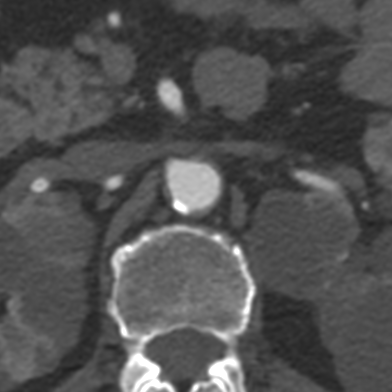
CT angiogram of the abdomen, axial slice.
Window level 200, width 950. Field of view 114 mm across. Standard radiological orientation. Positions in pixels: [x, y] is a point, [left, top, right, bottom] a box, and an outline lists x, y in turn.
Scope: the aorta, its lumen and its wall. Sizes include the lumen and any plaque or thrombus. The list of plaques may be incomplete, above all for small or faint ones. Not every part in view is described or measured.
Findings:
Abdominal aorta [167, 160, 219, 214]: not aneurysmal, dissected or narrowed, measuring 17 by 15 mm. Calcified plaque: [178, 206], on the right posterior side.
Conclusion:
No aneurysm, dissection or stenosis here. Atherosclerosis, with aortic wall calcification.